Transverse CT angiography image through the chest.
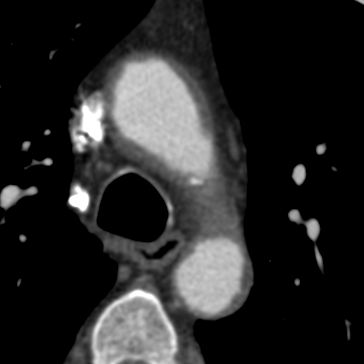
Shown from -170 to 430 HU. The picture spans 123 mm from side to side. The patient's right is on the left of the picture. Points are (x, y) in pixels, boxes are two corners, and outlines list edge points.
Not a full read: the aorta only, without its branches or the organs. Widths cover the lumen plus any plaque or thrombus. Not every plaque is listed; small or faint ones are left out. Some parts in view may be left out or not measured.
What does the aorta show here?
Ascending aorta: (115, 62)-(210, 178)
- finding: no aneurysm, dissection or stenosis
- size: cut lengthwise, about 25 mm wide
Descending aorta: (176, 240)-(250, 316)
- finding: no aneurysm, dissection or stenosis
- size: measuring 27 by 24 mm
- patent lumen: (209, 276)
- non-calcified plaque or thrombus: (237, 300), on the left posterior side